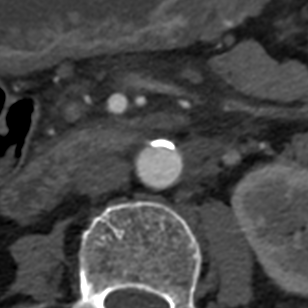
CT angiogram of the abdomen, axial slice.
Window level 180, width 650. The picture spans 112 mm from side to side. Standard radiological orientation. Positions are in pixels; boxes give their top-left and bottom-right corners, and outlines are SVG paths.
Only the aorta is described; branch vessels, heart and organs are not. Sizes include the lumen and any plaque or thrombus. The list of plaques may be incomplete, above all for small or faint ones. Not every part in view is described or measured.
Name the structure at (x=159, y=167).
Lumen of the abdominal aorta.
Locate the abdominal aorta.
x1=138 y1=140 x2=181 y2=185.
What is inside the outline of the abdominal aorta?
Lumen: near 270 HU. Calcified plaque: (x=163, y=143), on the anterior side.
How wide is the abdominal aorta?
Measuring 17 by 15 mm.
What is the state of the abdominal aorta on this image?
Single lumen, without aneurysm or stenosis.